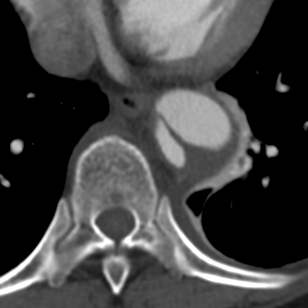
CT angiography of the chest, axial slice.
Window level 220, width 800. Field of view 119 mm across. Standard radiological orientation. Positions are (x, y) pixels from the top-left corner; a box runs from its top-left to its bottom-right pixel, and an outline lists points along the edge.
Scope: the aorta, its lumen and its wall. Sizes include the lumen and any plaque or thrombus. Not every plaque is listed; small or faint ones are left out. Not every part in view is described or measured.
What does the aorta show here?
Descending thoracic aorta (157, 90)-(238, 181): dissection, with two lumens, measuring 36 by 28 mm. True lumen: outline (159, 120) (181, 146) (184, 156) (182, 166) (173, 164) (164, 155) (157, 139), on the right posterior side, about 370 HU. False lumen: outline (177, 90) (204, 95) (224, 111) (229, 136) (222, 145) (213, 148) (185, 141) (157, 111) (159, 99), on the anterior side, about 360 HU. Non-calcified wall material: outline (234, 134) (238, 137) (238, 146) (220, 169) (211, 171) (205, 179) (198, 181) (189, 181) (185, 177) (184, 165) (190, 162) (186, 159) (187, 146) (220, 151), on the left posterior side, near 50 HU.